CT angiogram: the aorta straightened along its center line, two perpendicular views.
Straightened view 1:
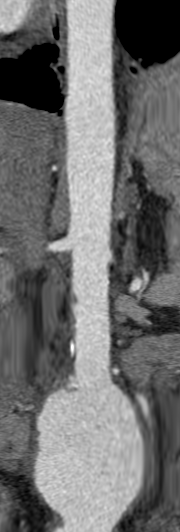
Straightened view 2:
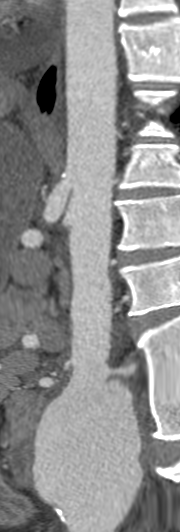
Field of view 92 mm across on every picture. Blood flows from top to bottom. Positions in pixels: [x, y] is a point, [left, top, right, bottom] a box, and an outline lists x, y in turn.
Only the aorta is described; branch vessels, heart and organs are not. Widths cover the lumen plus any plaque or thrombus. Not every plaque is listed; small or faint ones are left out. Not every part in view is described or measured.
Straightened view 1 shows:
Aorta from the descending thoracic part to the abdominal part outline [67, 0, 113, 0, 111, 255, 105, 266, 107, 374, 78, 368, 74, 362, 77, 352, 72, 353, 76, 339, 73, 308, 78, 299, 73, 291, 73, 254, 63, 246, 72, 213, 66, 163]: single lumen, without aneurysm or stenosis, greatest width here about 24 mm. Calcified plaque: [72, 347].
Abdominal aorta outline [73, 362, 78, 369, 107, 375, 122, 393, 126, 388, 124, 395, 132, 398, 143, 427, 140, 494, 124, 514, 127, 517, 112, 531, 55, 531, 62, 527, 57, 511, 33, 483, 33, 457, 39, 443, 37, 417, 45, 400, 68, 385]: aneurysmal, greatest width here about 55 mm. Non-calcified wall material: [70, 389]; [129, 507].
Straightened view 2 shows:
Aorta from the descending thoracic part to the abdominal part outline [66, 0, 113, 0, 115, 7, 115, 161, 110, 189, 114, 205, 110, 208, 106, 269, 112, 302, 107, 310, 110, 347, 106, 364, 110, 370, 102, 371, 73, 371, 71, 355, 74, 276, 71, 230, 64, 217, 72, 194, 61, 176, 66, 170, 69, 137]: single lumen, without aneurysm or stenosis, up to about 25 mm wide on this picture.
Abdominal aorta outline [107, 370, 130, 389, 134, 412, 139, 417, 137, 424, 142, 441, 139, 449, 143, 458, 140, 465, 144, 474, 136, 491, 139, 498, 113, 531, 62, 531, 63, 522, 53, 506, 33, 488, 33, 435, 44, 408, 54, 401, 73, 372]: aneurysmal, up to about 55 mm wide on this picture. Calcified plaque: [59, 512].
Conclusion:
Aneurysm of the abdominal aorta. Calcified and non-calcified wall material.